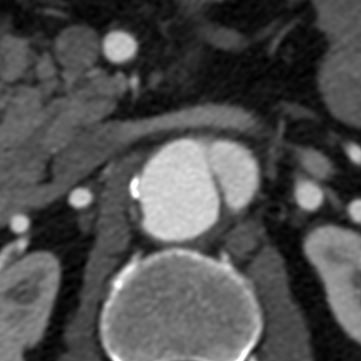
Axial CT angiogram image of the abdomen.
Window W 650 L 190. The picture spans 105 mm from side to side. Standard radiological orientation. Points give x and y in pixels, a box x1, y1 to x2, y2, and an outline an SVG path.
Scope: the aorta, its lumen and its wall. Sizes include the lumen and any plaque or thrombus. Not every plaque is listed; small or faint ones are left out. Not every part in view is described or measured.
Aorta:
Abdominal aorta outline M186 136L241 143L256 160L258 190L239 211L222 214L207 232L193 239L163 241L152 237L139 222L137 206L128 195V176L140 169L160 146Z: dissection, 39 x 28 mm. True lumen: outline M206 138L241 143L256 160L258 190L239 211L227 207L220 185L215 184L204 147Z, along the left wall. False lumen: outline M186 136H199L203 142L219 197V211L197 237L163 241L142 227V193L135 174L160 146Z, along the right wall, about 380 HU.
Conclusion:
Dissection of the abdominal aorta.